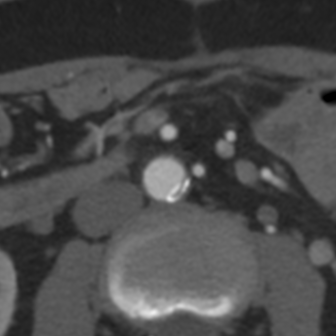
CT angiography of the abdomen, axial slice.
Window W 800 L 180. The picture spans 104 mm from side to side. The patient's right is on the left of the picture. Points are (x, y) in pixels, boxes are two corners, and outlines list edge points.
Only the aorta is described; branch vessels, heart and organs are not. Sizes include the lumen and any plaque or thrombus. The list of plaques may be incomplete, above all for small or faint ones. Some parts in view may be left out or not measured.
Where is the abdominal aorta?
(144, 161)-(189, 201).
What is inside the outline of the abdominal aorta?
Contrast-filled lumen: (162, 177). Wall calcification: (169, 198), along the left posterior wall.
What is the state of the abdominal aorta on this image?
Not aneurysmal, dissected or narrowed.
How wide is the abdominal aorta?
Measuring 14 by 12 mm.